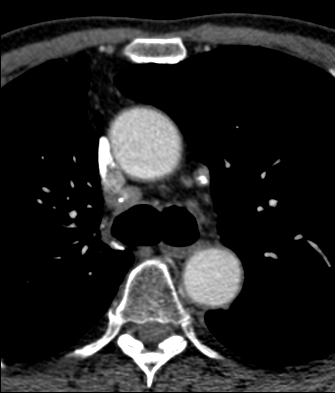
Axial CT angiogram image of the chest.
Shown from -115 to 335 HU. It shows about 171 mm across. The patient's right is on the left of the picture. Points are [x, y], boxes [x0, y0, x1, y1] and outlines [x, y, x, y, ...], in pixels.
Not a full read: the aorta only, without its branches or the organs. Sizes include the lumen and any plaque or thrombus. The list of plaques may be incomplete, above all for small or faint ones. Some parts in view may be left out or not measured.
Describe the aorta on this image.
Ascending aorta [110, 109, 178, 178]: slightly wide (borderline), with no dissection or stenosis, diameter about 36 mm. Contrast-filled lumen: near 220 HU.
Descending thoracic aorta [185, 249, 239, 304]: no aneurysm, dissection or stenosis, about 29 mm across. Contrast-filled lumen: near 220 HU.